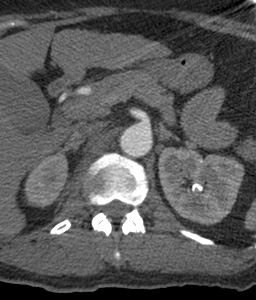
CT angiogram of the aorta, axial slice.
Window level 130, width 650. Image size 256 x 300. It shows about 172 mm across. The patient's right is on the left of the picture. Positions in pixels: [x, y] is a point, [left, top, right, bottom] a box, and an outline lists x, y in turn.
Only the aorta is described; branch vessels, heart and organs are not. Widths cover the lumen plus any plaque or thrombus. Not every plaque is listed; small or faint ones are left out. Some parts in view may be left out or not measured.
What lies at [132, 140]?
Contrast-filled lumen of the aorta.
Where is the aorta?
[121, 123, 151, 156].
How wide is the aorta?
Measuring 24 by 20 mm.
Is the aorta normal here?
Single lumen, without aneurysm or stenosis.
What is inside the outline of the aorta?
Contrast-filled lumen: near 280 HU.